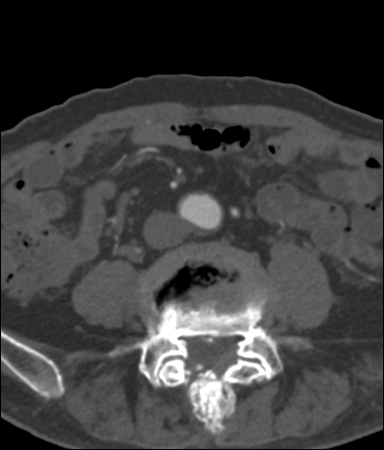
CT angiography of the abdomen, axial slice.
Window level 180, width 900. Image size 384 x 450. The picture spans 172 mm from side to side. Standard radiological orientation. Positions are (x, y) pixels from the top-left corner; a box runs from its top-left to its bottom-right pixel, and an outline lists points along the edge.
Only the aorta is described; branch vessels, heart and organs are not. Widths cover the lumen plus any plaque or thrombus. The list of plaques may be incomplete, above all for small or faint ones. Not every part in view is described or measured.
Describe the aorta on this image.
Abdominal aorta: outline (189, 192) (207, 192) (216, 199) (219, 204) (219, 221) (214, 228) (209, 231) (193, 231) (182, 223) (179, 218) (179, 202)
- finding: no aneurysm, dissection or stenosis
- size: diameter about 19 mm
- patent lumen: outline (195, 195) (206, 195) (218, 207) (218, 221) (212, 227) (204, 227) (182, 215) (183, 203)
- non-calcified wall material: outline (182, 218) (203, 227) (204, 231) (193, 231) (182, 223), along the right posterior wall